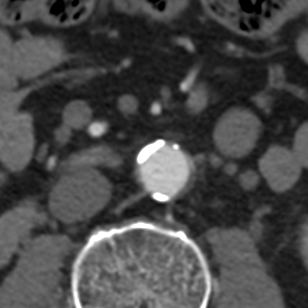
Transverse CT angiography image through the abdomen.
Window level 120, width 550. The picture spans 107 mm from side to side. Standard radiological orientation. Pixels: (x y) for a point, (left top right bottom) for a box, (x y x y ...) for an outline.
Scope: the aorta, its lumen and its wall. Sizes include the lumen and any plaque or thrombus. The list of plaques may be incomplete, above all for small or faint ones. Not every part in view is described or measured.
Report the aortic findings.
Abdominal aorta outline (155 141 178 143 192 165 192 180 168 202 159 202 152 195 137 169 137 155): not aneurysmal, dissected or narrowed, measuring 21 by 18 mm. Patent lumen: outline (166 146 184 155 188 169 188 175 171 196 163 191 152 192 143 181 140 168). Wall calcification: (147 150), on the right anterior side; (158 196), on the posterior side; (175 146), along the left anterior wall.